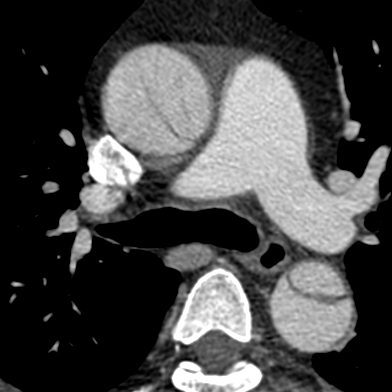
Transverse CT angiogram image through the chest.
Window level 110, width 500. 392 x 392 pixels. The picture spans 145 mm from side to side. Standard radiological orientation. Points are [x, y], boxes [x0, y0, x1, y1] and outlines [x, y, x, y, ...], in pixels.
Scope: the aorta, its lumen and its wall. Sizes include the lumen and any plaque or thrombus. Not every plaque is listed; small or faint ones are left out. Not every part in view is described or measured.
Findings:
Ascending aorta outline [144, 46, 163, 46, 185, 55, 208, 85, 208, 124, 187, 147, 176, 153, 144, 153, 122, 142, 107, 122, 105, 87, 110, 74, 124, 57]: dissected, with a true and a false lumen, 41 x 39 mm. True lumen: outline [144, 46, 163, 46, 185, 55, 208, 85, 209, 120, 195, 138, 184, 137, 176, 131, 160, 107, 111, 75, 124, 57], on the left anterior side, about 210 HU. False lumen: [136, 120], along the right posterior wall, about 200 HU.
Descending thoracic aorta outline [301, 263, 329, 266, 351, 301, 351, 316, 344, 334, 321, 351, 302, 351, 294, 347, 278, 331, 270, 312, 270, 299, 279, 280]: dissection, 33 x 29 mm. True lumen: outline [301, 263, 329, 266, 340, 279, 344, 292, 335, 295, 310, 294, 292, 285, 290, 272], on the anterior side, near 200 HU. False lumen: outline [278, 286, 291, 288, 318, 303, 351, 301, 351, 316, 344, 334, 321, 351, 302, 351, 294, 347, 278, 331, 272, 318, 270, 299], on the posterior side, about 210 HU.
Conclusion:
Dissection of the ascending aorta and descending thoracic aorta. Stanford type A dissection, since it involves the ascending aorta.